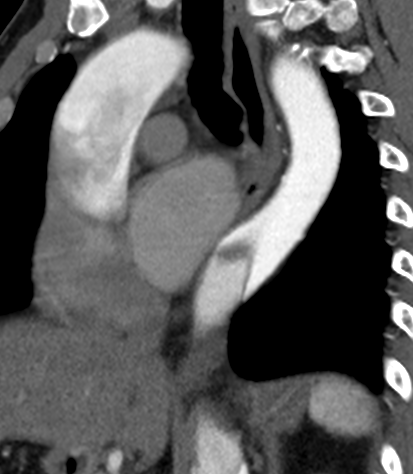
CT angiogram, oblique sagittal view along the aortic arch.
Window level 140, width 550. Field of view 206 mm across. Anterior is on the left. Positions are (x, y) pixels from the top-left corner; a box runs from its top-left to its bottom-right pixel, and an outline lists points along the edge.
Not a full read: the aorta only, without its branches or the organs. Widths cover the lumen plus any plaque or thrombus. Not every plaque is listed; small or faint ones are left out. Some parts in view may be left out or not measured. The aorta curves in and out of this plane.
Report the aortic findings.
[{"segment": "aorta from the ascending part to the arch", "location": "(46, 30)-(186, 226)", "finding": "part of a dissection that this cut does not show well", "size": "greatest width here about 41 mm", "true lumen": "outline (89, 210) (116, 210) (118, 213) (122, 211) (123, 216) (118, 217) (112, 212) (107, 219) (99, 219) (88, 213)", "false lumen": "(106, 107), near 290 HU"},
{"segment": "descending thoracic aorta", "location": "outline (296, 54) (311, 64) (330, 106) (338, 113) (337, 124) (343, 126) (337, 130) (340, 154) (332, 184) (302, 236) (277, 267) (216, 324) (202, 328) (196, 320) (195, 296) (216, 246) (223, 235) (273, 197) (291, 162) (291, 138) (274, 96) (272, 68) (279, 56)", "finding": "part of a dissection that this cut does not show well", "size": "only partly in this plane", "true lumen": "(222, 291), near 270 HU", "false lumen": "(311, 165), near 380 HU", "non-calcified wall material": "(231, 253), about 100 HU"},
{"segment": "aorta", "location": "(191, 420)-(247, 473)", "finding": "part of a dissection that this cut does not show well", "size": "cut off-center by this plane", "false lumen": "(243, 468), about 310 HU"}]
On the whole scan this is Stanford type A; other images show the ascending aorta better.